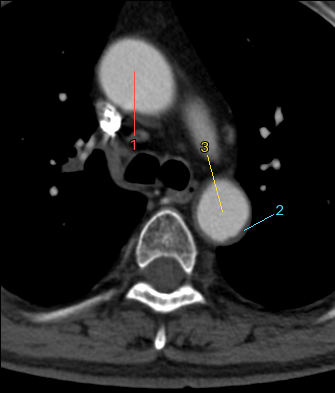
CT angiography of the chest, axial slice.
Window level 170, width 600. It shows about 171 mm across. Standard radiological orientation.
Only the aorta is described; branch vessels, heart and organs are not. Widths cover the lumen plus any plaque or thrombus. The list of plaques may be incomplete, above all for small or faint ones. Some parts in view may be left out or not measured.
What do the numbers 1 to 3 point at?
1. Patent lumen of the ascending aorta.
2. Non-calcified wall material in the descending thoracic aorta.
3. Patent lumen of the descending thoracic aorta.
Borderline calibre of the ascending aorta. Mild dilatation of the descending thoracic aorta. Atherosclerosis, with non-calcified plaque or thrombus.